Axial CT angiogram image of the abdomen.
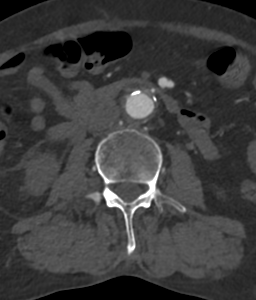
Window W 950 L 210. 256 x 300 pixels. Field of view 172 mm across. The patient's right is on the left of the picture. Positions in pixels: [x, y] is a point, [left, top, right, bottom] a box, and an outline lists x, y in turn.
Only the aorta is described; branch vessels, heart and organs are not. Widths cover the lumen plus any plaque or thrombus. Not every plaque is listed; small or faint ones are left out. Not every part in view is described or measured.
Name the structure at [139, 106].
Lumen of the abdominal aorta.
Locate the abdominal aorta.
Outline [136, 86, 147, 88, 157, 99, 157, 104, 153, 110, 142, 118, 131, 116, 123, 105, 125, 94].
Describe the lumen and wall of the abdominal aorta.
Lumen: outline [142, 93, 151, 99, 153, 108, 143, 117, 133, 117, 126, 110, 127, 98]. Non-calcified plaque or thrombus: outline [136, 86, 145, 87, 151, 92, 147, 95, 142, 92, 141, 89, 134, 90, 126, 98, 124, 106, 123, 99, 125, 94], along the anterior wall. Wall calcification: [135, 93], along the anterior wall; [154, 98], on the left side.
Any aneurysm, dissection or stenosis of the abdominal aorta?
Single lumen, without aneurysm or stenosis.
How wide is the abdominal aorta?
About 22 mm across.